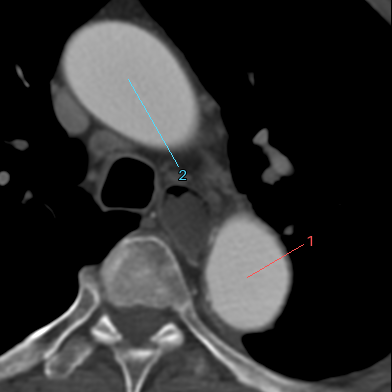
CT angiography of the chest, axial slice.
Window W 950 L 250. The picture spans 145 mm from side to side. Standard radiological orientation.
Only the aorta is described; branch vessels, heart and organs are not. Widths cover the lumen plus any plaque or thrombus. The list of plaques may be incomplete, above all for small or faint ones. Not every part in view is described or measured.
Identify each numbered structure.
1. Patent lumen of the descending aorta.
2. Patent lumen of the ascending aorta.
Borderline calibre of the ascending aorta.